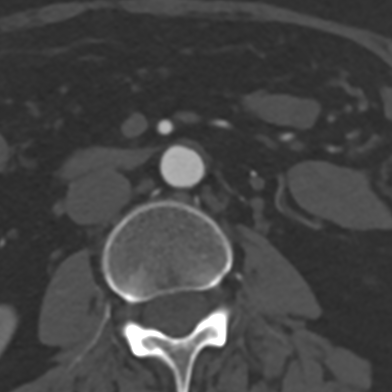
Axial CT angiogram image of the abdomen.
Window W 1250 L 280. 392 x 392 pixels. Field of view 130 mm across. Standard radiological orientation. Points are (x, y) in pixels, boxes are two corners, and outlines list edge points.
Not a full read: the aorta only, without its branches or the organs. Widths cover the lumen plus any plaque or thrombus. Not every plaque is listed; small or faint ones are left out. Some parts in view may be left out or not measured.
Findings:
Abdominal aorta (161, 142)-(205, 185): not aneurysmal, dissected or narrowed, diameter about 15 mm. Lumen: about 490 HU.
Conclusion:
No aneurysm, dissection or stenosis here.